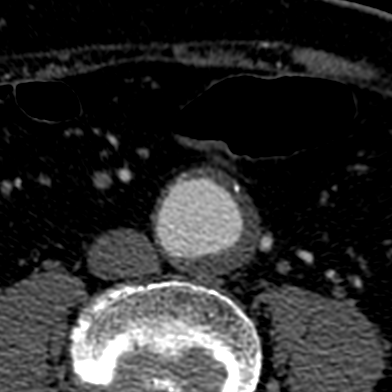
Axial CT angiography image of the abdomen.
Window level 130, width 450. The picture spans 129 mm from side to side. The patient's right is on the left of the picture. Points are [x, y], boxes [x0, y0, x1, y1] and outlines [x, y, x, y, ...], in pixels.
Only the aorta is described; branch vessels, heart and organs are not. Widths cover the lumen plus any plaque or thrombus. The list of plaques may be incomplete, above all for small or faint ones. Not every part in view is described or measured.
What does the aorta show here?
[{"segment": "abdominal aorta", "location": "outline [191, 170, 215, 170, 225, 174, 242, 187, 252, 205, 252, 248, 239, 265, 221, 275, 191, 273, 179, 265, 158, 240, 160, 197, 173, 180]", "finding": "aneurysm", "size": "diameter about 34 mm", "lumen": "[203, 217]", "non-calcified plaque or thrombus": "outline [191, 170, 215, 170, 225, 174, 242, 187, 252, 205, 252, 248, 239, 265, 221, 275, 197, 275, 176, 262, 177, 258, 192, 260, 206, 254, 221, 254, 227, 247, 235, 246, 243, 230, 241, 211, 231, 193, 209, 177, 188, 179, 186, 173], along the left posterior wall, about 30 HU"}]